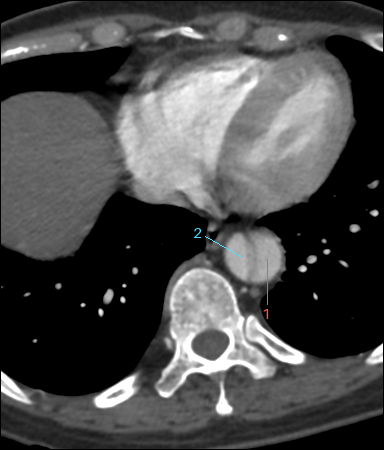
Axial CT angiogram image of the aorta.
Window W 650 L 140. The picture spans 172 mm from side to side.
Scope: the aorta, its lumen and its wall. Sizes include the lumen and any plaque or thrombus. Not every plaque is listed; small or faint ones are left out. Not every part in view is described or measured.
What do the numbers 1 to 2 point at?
1. False lumen of the aorta.
2. True lumen of the aorta.
Dissection of the aorta.